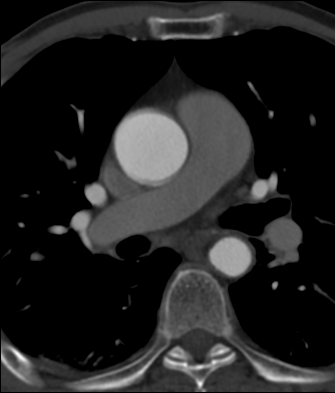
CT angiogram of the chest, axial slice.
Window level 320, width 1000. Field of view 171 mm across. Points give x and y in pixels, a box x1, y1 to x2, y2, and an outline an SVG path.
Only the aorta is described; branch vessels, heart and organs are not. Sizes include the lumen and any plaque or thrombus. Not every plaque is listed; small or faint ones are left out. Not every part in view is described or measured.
Aorta:
Proximal ascending aorta x1=114 y1=109 x2=188 y2=185: borderline in width, below aneurysm size; no dissection or stenosis, about 38 mm across. Contrast-filled lumen: near 480 HU.
Descending thoracic aorta x1=210 y1=237 x2=251 y2=278: no aneurysm, dissection or stenosis, 22 x 22 mm.
Summary:
Borderline calibre of the proximal ascending aorta.